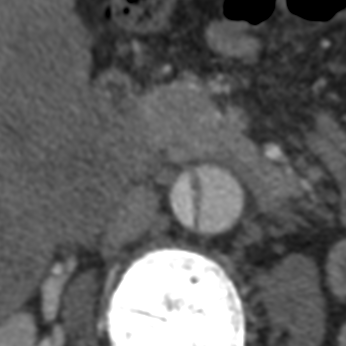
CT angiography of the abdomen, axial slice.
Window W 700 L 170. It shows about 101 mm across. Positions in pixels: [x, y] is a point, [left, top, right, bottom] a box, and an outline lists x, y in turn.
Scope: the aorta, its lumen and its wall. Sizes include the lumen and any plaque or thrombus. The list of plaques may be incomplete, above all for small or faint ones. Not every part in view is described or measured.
FINDINGS
Abdominal aorta [172, 168, 240, 231]: dissection, with two lumens, 21 x 19 mm. True lumen: outline [184, 173, 189, 173, 189, 187, 194, 192, 191, 227, 179, 220, 173, 209, 176, 205, 172, 204, 174, 183], on the right side, near 270 HU. False lumen: outline [198, 168, 219, 168, 240, 189, 238, 215, 219, 231, 200, 229, 202, 185], along the left wall, near 230 HU.
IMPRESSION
Dissection of the abdominal aorta.